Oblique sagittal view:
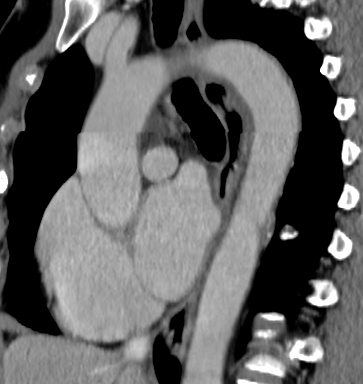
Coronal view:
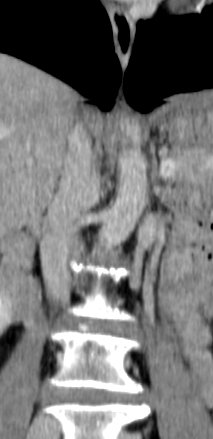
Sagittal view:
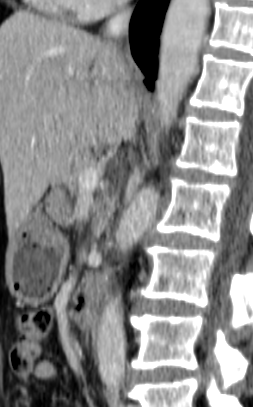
CT of the aorta, lengthwise reformats of the chest and abdomen.
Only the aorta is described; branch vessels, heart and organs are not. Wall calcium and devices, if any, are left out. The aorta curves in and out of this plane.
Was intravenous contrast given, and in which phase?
This is a venous-phase CT. The aortic blood measures about 160 HU.
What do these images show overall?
No aneurysm or dissection.